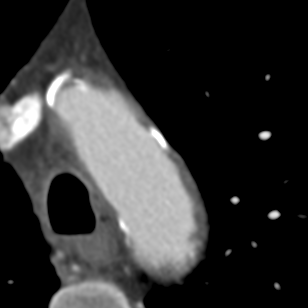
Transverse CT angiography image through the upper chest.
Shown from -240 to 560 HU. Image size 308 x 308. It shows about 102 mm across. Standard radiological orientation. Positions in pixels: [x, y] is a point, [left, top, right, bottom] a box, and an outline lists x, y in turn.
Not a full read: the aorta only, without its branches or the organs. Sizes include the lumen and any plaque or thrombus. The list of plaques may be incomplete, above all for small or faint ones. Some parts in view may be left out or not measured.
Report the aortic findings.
Aortic arch outline [89, 69, 100, 69, 116, 81, 138, 114, 174, 151, 199, 196, 207, 225, 207, 246, 178, 277, 161, 279, 153, 275, 139, 254, 123, 241, 117, 208, 105, 196, 77, 148, 63, 136, 48, 113, 48, 104]: single lumen, without aneurysm or stenosis, cut lengthwise, about 28 mm wide. Contrast-filled lumen: [134, 175]. Non-calcified plaque or thrombus: outline [89, 69, 108, 73, 120, 91, 101, 92, 91, 88, 89, 81, 81, 78]; outline [186, 259, 191, 261, 191, 266, 182, 275, 172, 279, 155, 275, 155, 271, 161, 269, 160, 262, 174, 264]; outline [171, 153, 183, 164, 205, 217, 207, 246, 200, 257, 196, 256, 198, 243, 188, 239, 195, 227, 192, 203, 175, 165, 169, 160]. Wall calcification: [122, 224]; [159, 137].